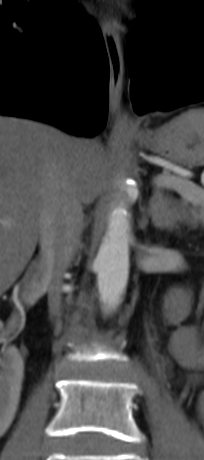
Coronal CT angiogram reformat of the abdominal aorta.
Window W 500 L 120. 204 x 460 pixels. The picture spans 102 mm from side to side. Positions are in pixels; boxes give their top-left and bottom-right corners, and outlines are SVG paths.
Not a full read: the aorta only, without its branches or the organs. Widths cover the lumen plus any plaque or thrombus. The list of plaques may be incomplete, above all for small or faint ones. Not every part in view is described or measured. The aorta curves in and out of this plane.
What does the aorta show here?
Abdominal aorta x1=95 y1=201 x2=130 y2=307: not aneurysmal, dissected or narrowed, up to about 16 mm wide on this picture.